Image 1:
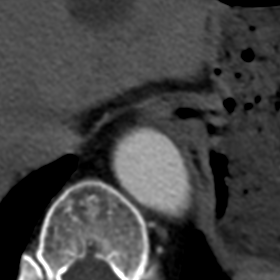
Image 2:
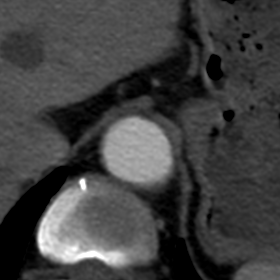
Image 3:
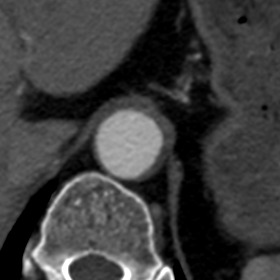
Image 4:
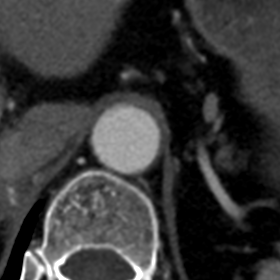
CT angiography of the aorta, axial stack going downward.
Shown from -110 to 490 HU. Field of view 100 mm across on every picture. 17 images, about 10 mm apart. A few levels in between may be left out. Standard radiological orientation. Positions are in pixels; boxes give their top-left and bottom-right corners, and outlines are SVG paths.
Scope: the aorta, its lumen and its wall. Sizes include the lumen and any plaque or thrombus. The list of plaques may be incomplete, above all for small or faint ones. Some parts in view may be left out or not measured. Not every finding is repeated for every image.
Image 1. Aorta outline M139 132L160 133L176 149L187 183L185 200L176 209H160L137 200L118 177V147L130 135Z: not aneurysmal, dissected or narrowed, short axis about 23 mm (oblique cut).
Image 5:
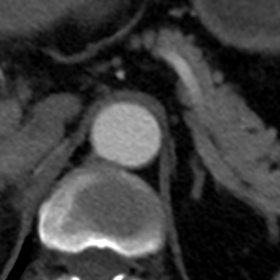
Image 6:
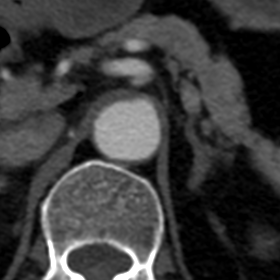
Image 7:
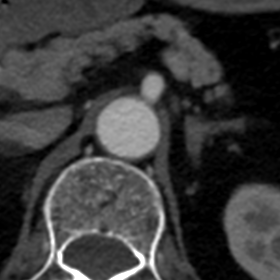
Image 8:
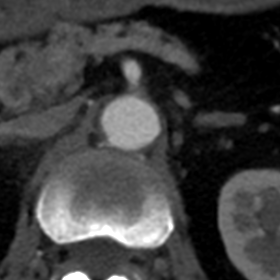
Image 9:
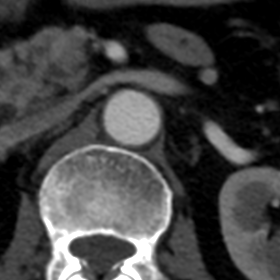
Image 9. Abdominal aorta outline M125 90L145 96L157 110L155 132L137 144L117 140L105 124L107 108Z: single lumen, without aneurysm or stenosis, diameter about 19 mm.
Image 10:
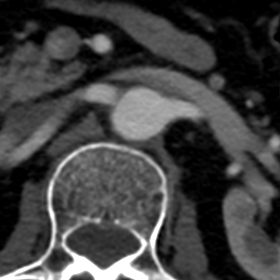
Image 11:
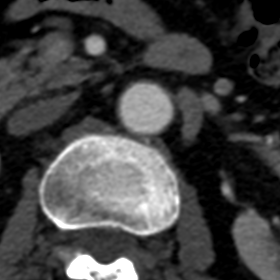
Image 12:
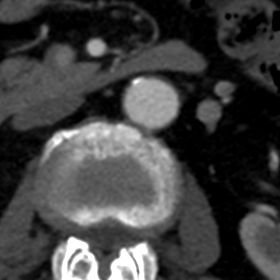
Image 12. Abdominal aorta outline M136 77L160 81L174 93L176 111L162 125L139 123L126 110V96Z: single lumen, without aneurysm or stenosis, measuring 19 by 17 mm. Wall calcification: (x=136, y=81), along the right anterior wall.
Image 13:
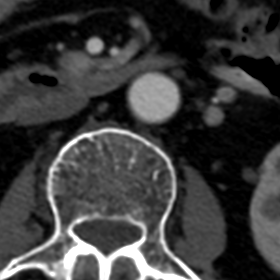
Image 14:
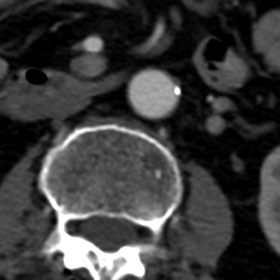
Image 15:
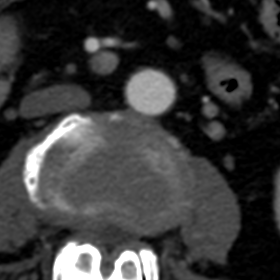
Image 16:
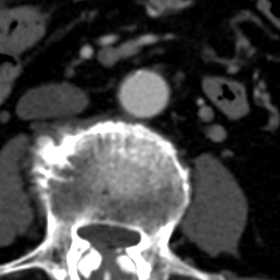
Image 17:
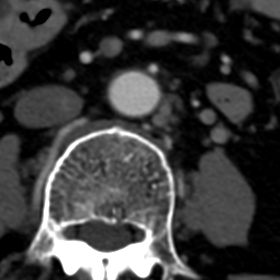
Image 16. Abdominal aorta outline M135 72L156 75L166 89L162 106L148 116H136L122 104V85Z: single lumen, without aneurysm or stenosis, about 16 mm across.
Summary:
No aneurysm, dissection or stenosis on these images. Atherosclerosis, with aortic wall calcification.